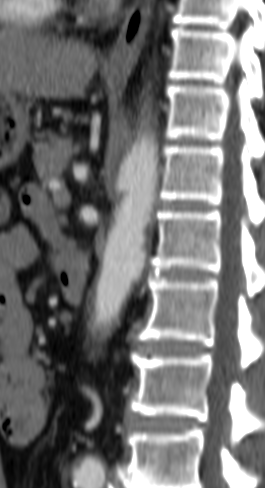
Sagittal CT angiography reformat of the abdominal aorta.
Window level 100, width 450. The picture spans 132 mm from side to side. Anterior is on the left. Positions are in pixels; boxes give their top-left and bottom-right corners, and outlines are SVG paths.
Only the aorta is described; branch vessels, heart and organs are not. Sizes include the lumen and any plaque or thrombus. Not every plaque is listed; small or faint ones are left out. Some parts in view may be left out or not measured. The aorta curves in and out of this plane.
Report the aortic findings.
Abdominal aorta outline M142 137L153 139L157 174L149 220L143 228V266L138 278L130 283L115 316L106 324H98L97 285L105 245L116 221L115 212L124 199V193L116 187L120 165L132 145Z: not aneurysmal, dissected or narrowed, cut off-center by this plane.